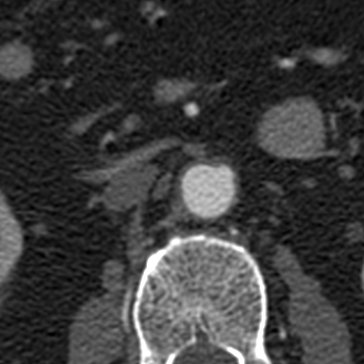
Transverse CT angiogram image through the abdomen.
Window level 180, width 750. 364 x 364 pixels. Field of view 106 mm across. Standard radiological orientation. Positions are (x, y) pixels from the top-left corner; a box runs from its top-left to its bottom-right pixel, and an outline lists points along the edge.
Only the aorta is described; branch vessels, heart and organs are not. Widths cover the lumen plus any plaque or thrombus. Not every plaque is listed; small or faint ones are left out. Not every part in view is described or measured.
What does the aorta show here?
Abdominal aorta: outline (198, 165) (226, 168) (231, 173) (233, 194) (226, 208) (216, 215) (200, 215) (184, 199) (186, 172)
- finding: not aneurysmal, dissected or narrowed
- size: measuring 15 by 15 mm
- contrast-filled lumen: near 340 HU